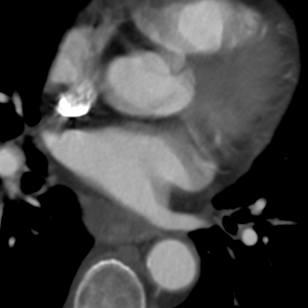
Axial CT angiography image of the chest.
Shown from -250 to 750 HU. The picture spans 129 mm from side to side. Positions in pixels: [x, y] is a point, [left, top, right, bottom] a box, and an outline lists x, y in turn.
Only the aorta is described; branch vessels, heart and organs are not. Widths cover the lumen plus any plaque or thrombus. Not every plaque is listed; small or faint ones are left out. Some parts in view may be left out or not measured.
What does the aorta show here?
Descending aorta [146, 240, 197, 287]: single lumen, without aneurysm or stenosis, measuring 22 by 20 mm. Non-calcified wall material: [190, 246], along the left anterior wall.